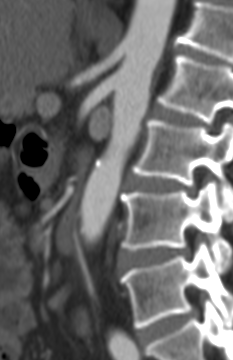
Sagittal CT angiography reformat of the abdominal aorta.
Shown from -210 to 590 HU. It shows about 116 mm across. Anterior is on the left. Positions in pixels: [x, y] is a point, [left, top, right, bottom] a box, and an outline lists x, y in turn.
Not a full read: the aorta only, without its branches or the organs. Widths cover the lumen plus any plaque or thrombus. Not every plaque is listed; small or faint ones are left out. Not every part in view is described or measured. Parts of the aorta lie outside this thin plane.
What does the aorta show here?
Aorta from the descending thoracic part to the abdominal part: outline [137, 0, 175, 0, 175, 7, 156, 63, 161, 69, 149, 93, 140, 129, 126, 151, 111, 212, 99, 237, 86, 239, 79, 229, 82, 226, 83, 193, 95, 161, 106, 153, 111, 141, 114, 75, 123, 62, 118, 45, 130, 27, 127, 23, 131, 22, 131, 11]
- finding: not aneurysmal, dissected or narrowed
- size: greatest width here about 20 mm
- non-calcified wall material: [157, 70]
- calcified plaque: [98, 163]